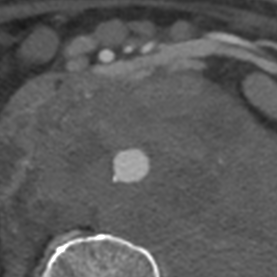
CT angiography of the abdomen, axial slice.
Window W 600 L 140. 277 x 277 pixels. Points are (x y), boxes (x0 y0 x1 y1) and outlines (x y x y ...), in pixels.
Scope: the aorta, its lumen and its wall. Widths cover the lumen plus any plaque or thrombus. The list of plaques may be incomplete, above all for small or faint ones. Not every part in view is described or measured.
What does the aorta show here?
Abdominal aorta outline (129 150 139 152 147 160 147 171 132 181 118 181 115 158 120 152): single lumen, without aneurysm or stenosis.